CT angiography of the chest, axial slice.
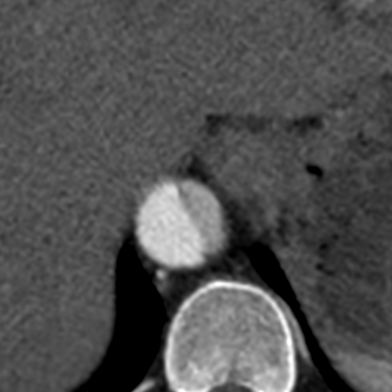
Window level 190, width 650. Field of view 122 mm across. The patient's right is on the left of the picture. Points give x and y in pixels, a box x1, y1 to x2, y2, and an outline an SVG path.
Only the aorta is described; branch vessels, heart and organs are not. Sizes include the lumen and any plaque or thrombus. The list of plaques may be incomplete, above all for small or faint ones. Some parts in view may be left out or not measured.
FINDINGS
Descending aorta x1=137 y1=177 x2=222 y2=267: dissected, with a true and a false lumen, diameter about 28 mm. True lumen: outline M183 182L200 184L220 206L222 240L214 252L206 251L204 234L191 217L181 192Z, on the left side. False lumen: outline M161 177L181 183L179 193L203 234L205 259L193 267H168L154 260L139 243V202L143 200V191L157 184Z, along the right wall, near 380 HU.
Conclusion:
Dissection of the descending aorta.